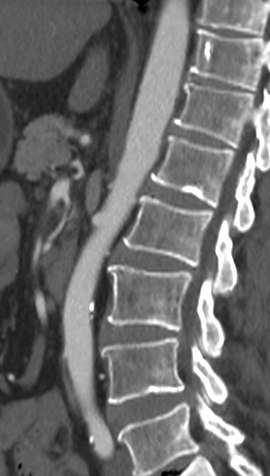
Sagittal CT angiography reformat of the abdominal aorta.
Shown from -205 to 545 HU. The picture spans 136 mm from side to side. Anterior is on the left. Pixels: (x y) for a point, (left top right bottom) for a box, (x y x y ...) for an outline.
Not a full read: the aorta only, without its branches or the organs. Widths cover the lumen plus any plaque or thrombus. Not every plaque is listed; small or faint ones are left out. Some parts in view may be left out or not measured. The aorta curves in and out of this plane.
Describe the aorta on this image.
Aorta from the descending thoracic part to the abdominal part: outline (171 0 182 0 186 9 178 87 156 157 96 268 90 297 94 308 88 313 90 406 84 406 66 356 68 290 98 229 94 217 107 207 114 189 160 22)
- finding: not aneurysmal, dissected or narrowed
- size: greatest width here about 17 mm
- calcified plaque: (91 307)